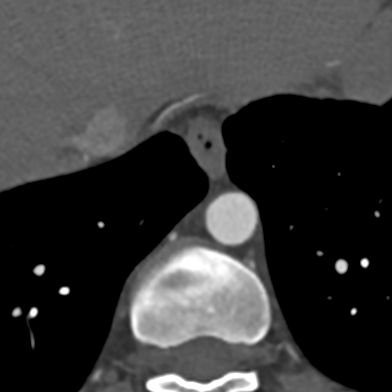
CT angiogram of the aorta, axial slice.
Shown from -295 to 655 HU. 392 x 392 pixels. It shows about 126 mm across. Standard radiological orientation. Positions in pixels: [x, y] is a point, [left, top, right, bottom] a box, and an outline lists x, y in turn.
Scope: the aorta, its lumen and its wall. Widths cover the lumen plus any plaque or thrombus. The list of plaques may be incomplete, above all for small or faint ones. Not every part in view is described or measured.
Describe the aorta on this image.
Aorta: outline [224, 194, 243, 194, 256, 211, 252, 232, 239, 243, 220, 241, 207, 226, 209, 207]
- finding: unremarkable
- size: 16 x 16 mm
- patent lumen: about 400 HU